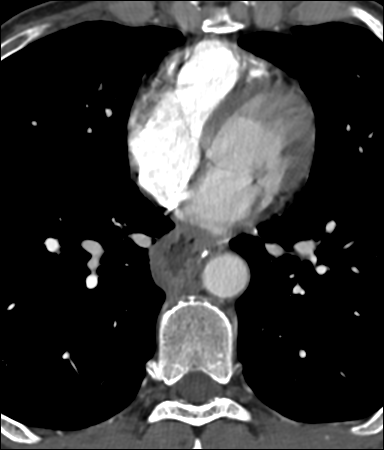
Transverse CT angiography image through the chest.
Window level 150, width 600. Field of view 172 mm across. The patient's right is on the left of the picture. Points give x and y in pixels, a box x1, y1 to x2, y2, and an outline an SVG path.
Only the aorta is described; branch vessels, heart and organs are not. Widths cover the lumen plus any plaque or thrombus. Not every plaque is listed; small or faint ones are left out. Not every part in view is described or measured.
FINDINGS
Descending thoracic aorta outline M219 255L238 257L245 266V284L231 296H218L204 285V269L210 260Z: no aneurysm, dissection or stenosis, about 19 mm across. Contrast-filled lumen: near 290 HU.
Conclusion:
No aneurysm, dissection or stenosis here.